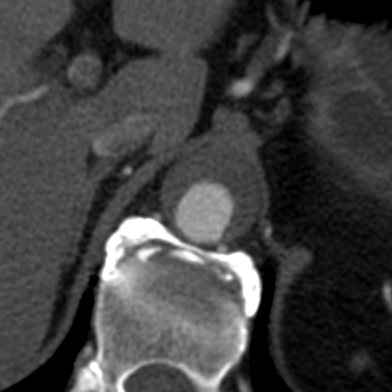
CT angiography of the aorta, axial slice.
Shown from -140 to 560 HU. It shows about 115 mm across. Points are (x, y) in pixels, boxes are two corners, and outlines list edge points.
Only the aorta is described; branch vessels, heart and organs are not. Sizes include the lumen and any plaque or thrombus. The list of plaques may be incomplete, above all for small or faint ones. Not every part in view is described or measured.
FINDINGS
Aorta outline (197, 151) (228, 151) (255, 171) (259, 219) (243, 235) (197, 242) (185, 237) (164, 209) (162, 186) (169, 170): non-enhancing thickening of the wall that narrows the lumen, diameter about 28 mm. Lumen: outline (202, 183) (220, 186) (232, 202) (232, 211) (218, 239) (197, 242) (185, 235) (176, 213) (180, 200), on the right posterior side, taking 35% of the vessel's area. Wall thickening: (228, 173).
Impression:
Non-enhancing wall thickening of the aorta.